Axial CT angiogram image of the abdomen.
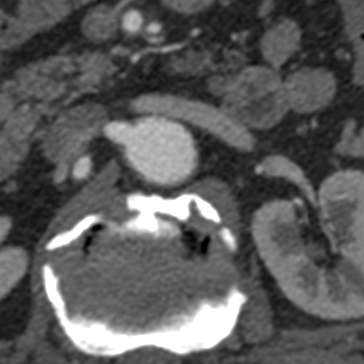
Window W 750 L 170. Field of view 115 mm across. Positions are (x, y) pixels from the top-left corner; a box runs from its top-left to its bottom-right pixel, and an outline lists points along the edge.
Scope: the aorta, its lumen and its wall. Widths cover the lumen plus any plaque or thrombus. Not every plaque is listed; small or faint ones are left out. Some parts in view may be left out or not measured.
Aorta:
Abdominal aorta (120, 120)-(191, 181): single lumen, without aneurysm or stenosis, short axis about 18 mm (oblique cut).
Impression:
No aneurysm, dissection or stenosis here.